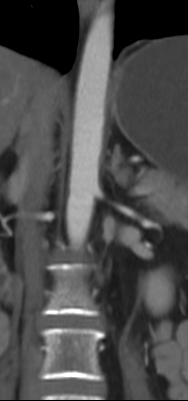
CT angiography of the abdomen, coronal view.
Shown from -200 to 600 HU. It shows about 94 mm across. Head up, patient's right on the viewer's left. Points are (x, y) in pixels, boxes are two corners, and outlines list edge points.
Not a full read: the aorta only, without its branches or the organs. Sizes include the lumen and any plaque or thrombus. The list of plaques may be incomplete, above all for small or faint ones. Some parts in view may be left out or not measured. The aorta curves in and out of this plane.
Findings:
Aorta from the descending thoracic part to the abdominal part outline (100, 13) (108, 13) (110, 16) (110, 57) (97, 173) (97, 183) (101, 194) (93, 199) (92, 212) (82, 244) (74, 247) (67, 226) (67, 202) (70, 195) (76, 92) (87, 39) (95, 18): normal, greatest width here about 15 mm.
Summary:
Normal aorta here.